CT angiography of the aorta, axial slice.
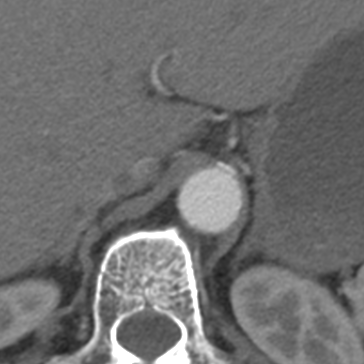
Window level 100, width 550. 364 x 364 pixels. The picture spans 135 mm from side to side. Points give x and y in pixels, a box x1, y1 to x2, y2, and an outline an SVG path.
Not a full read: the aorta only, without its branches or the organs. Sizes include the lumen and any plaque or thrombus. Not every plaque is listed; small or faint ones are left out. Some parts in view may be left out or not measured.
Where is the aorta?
x1=178 y1=164 x2=242 y2=231.
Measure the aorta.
About 25 mm across.
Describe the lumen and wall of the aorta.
Lumen: about 220 HU.
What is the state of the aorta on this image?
No aneurysm, dissection or stenosis.